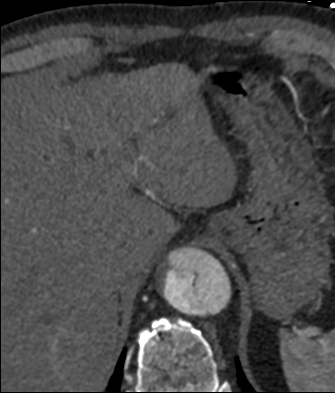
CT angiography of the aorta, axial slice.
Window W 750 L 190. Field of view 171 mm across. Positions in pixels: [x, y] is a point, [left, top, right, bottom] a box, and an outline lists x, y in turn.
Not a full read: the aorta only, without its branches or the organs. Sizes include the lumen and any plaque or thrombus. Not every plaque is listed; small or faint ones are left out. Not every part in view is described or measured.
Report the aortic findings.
[{"segment": "aorta", "location": "outline [182, 249, 199, 250, 215, 259, 222, 268, 228, 282, 228, 298, 218, 311, 183, 312, 164, 300, 157, 291, 155, 285, 157, 267, 168, 255]", "finding": "dissection, with two lumens", "size": "about 32 mm wide, cut at a slant", "true lumen": "outline [173, 269, 181, 272, 183, 269, 193, 271, 190, 299, 197, 310, 196, 313, 183, 312, 165, 298, 166, 274], on the right posterior side, about 330 HU", "false lumen": "outline [182, 249, 199, 250, 215, 259, 222, 268, 228, 282, 228, 298, 218, 311, 206, 312, 203, 309, 195, 308, 191, 299, 191, 291, 198, 284, 198, 273, 194, 269, 183, 266, 177, 268, 172, 265, 171, 261, 171, 254], on the left side, about 260 HU", "non-calcified wall material": "outline [166, 257, 170, 259, 173, 268, 165, 274, 163, 295, 161, 296, 155, 285, 155, 274, 157, 267], along the right wall, about 50 HU"}]